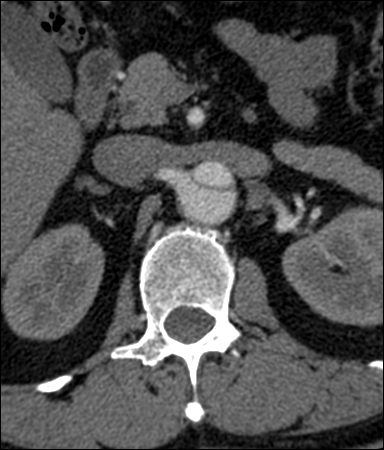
CT angiography of the aorta, axial slice.
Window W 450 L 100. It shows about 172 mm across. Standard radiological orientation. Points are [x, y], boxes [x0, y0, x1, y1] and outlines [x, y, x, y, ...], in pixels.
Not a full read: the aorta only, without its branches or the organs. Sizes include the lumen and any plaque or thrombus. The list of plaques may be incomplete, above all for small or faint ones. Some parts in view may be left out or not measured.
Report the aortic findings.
Aorta [179, 159, 234, 222]: dissection, 29 x 25 mm. True lumen: [212, 174], along the anterior wall. False lumen: outline [184, 178, 194, 180, 200, 188, 209, 191, 233, 189, 234, 202, 230, 213, 216, 222, 202, 222, 186, 215, 179, 200, 179, 184], along the posterior wall, near 170 HU.